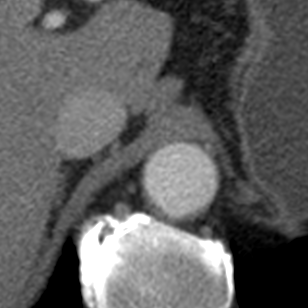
CT angiogram of the aorta, axial slice.
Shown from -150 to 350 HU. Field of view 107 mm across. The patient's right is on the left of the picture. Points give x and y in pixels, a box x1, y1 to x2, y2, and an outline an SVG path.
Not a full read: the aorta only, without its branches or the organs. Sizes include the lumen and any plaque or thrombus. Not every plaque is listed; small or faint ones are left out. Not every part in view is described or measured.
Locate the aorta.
x1=145 y1=142 x2=216 y2=219.
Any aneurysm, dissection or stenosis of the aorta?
No aneurysm, dissection or stenosis.
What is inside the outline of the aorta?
Lumen: about 190 HU.
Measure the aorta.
Diameter about 26 mm.